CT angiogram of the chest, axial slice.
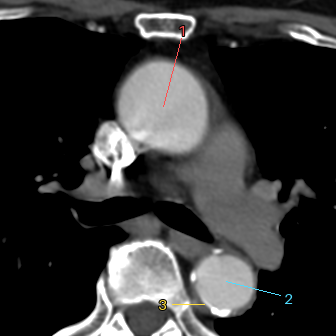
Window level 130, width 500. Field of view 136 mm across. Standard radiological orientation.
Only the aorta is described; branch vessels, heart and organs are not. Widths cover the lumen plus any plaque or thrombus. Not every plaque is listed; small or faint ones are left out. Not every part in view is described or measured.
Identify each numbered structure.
1. Contrast-filled lumen of the ascending aorta.
2. Contrast-filled lumen of the descending aorta.
3. Non-calcified wall material in the descending aorta.
Borderline calibre of the ascending aorta. Atherosclerosis, with calcified plaque and non-calcified plaque or thrombus.